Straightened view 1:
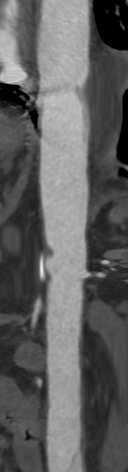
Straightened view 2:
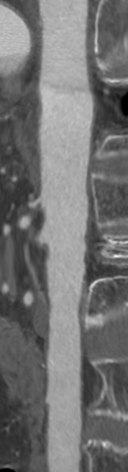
Straightened (curved planar) CT angiogram reformats of the aorta in two planes at right angles.
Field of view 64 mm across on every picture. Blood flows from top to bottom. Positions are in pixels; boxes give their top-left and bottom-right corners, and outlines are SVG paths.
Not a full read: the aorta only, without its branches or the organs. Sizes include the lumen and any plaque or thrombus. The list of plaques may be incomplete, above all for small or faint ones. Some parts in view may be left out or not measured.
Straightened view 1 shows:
Aorta from the descending thoracic part to the abdominal part x1=38 y1=0 x2=90 y2=471: not aneurysmal, dissected or narrowed, up to about 24 mm wide on this picture. Non-calcified wall material: (x=48, y=253); (x=82, y=426). Calcified plaque: (x=41, y=269).
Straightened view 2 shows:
Aorta from the descending thoracic part to the abdominal part x1=37 y1=0 x2=92 y2=471: single lumen, without aneurysm or stenosis, up to about 26 mm wide on this picture.
Summary:
No aneurysm, dissection or stenosis here. Atherosclerosis, with calcified and non-calcified wall material.